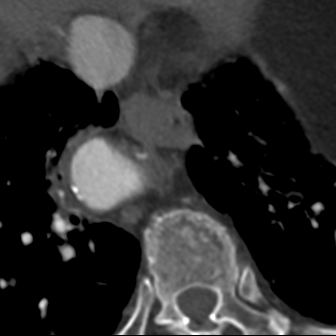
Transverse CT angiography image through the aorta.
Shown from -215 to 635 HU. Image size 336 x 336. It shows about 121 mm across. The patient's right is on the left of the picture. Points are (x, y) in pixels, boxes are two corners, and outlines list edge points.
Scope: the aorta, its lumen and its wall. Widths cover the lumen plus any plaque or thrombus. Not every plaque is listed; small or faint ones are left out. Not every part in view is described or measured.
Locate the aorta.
(69, 137)-(148, 210).
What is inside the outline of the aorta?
Patent lumen: near 370 HU. Non-calcified plaque or thrombus: outline (113, 139) (134, 146) (144, 156) (146, 164) (142, 166) (130, 158) (111, 143), along the left anterior wall.
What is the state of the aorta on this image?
No aneurysm, dissection or stenosis.
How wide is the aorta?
29 x 26 mm.